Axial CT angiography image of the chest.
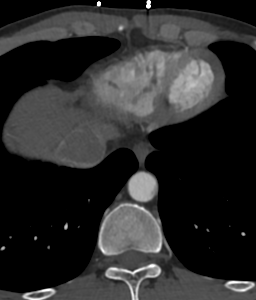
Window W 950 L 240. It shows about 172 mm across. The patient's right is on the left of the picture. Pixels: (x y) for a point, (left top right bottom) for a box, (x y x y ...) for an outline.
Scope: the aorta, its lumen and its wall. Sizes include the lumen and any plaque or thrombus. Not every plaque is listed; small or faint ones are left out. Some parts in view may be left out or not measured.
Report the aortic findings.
Descending aorta (128 172 156 201): no aneurysm, dissection or stenosis, diameter about 20 mm. Lumen: about 400 HU.